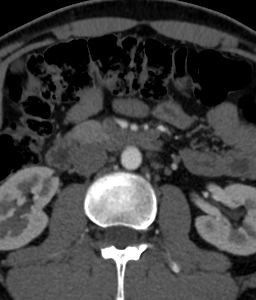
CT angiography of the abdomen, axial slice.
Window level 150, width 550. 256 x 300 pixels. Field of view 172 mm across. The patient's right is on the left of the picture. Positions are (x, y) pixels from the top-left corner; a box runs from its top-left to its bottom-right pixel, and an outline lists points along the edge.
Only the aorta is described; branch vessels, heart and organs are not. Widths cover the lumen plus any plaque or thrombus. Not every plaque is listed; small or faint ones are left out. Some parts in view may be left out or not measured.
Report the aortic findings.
[{"segment": "abdominal aorta", "location": "outline (128, 148) (135, 148) (140, 155) (140, 162) (134, 168) (127, 168) (122, 163) (122, 154)", "finding": "unremarkable", "size": "14 x 13 mm"}]